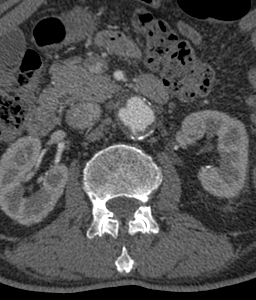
Transverse CT angiogram image through the abdomen.
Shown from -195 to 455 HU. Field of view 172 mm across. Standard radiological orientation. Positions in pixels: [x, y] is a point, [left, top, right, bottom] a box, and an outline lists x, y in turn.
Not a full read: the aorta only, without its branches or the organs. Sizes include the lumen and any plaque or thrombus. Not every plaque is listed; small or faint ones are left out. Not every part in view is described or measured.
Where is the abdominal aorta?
[119, 98, 154, 138].
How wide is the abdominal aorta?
Short axis about 24 mm (oblique cut).
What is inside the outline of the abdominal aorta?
Lumen: [145, 115], 65% of the cross-section. Non-calcified plaque or thrombus: outline [120, 120, 130, 127, 131, 133, 128, 133, 122, 127], on the right posterior side; outline [152, 122, 152, 127, 145, 133, 143, 131, 146, 126], on the left posterior side. Wall calcification: [140, 138], along the posterior wall.
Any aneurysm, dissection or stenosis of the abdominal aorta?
Thickened wall, lumen only mildly narrowed.